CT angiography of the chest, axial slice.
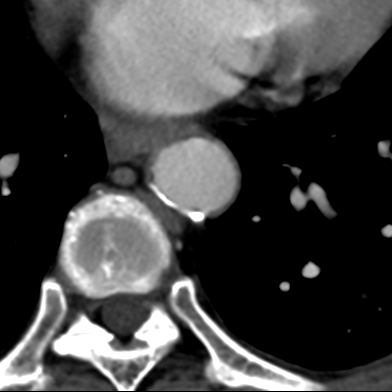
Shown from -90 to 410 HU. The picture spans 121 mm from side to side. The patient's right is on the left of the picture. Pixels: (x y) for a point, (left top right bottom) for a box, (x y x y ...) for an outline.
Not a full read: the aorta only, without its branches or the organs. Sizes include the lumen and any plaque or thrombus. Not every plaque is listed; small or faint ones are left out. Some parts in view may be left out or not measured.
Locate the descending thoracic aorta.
(153 136 233 224).
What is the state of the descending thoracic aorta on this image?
Not aneurysmal, dissected or narrowed.
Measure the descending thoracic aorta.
About 25 mm across.
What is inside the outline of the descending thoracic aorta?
Lumen: near 230 HU. Wall calcification: (162 197), on the right posterior side; (198 216), along the posterior wall.